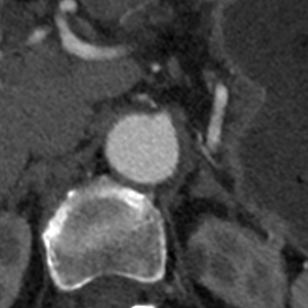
Transverse CT angiogram image through the aorta.
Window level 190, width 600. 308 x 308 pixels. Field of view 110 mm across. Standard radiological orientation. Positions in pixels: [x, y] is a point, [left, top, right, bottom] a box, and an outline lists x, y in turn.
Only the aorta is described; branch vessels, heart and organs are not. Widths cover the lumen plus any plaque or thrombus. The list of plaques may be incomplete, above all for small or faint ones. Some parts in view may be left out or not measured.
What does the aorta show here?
Aorta: [108, 115, 176, 181]
- finding: not aneurysmal, dissected or narrowed
- size: about 25 mm across
- contrast-filled lumen: near 280 HU